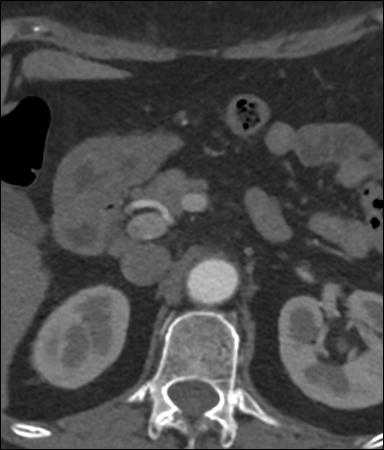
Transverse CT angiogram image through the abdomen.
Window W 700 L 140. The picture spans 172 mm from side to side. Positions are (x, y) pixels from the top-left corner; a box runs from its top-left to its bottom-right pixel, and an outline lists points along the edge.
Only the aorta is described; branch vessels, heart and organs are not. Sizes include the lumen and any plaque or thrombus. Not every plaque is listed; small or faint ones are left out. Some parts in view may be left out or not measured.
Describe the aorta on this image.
Abdominal aorta (189, 261)-(236, 302): no aneurysm, dissection or stenosis, 22 x 18 mm.